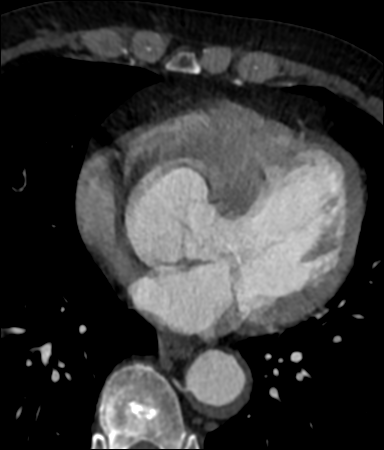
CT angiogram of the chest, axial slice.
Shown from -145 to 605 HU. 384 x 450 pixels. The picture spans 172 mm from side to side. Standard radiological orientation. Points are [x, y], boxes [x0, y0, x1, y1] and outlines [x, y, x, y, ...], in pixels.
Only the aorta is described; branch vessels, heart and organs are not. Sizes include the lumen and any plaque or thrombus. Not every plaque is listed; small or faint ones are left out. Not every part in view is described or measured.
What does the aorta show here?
Descending thoracic aorta [182, 351, 251, 416]: not aneurysmal, dissected or narrowed, diameter about 30 mm. Contrast-filled lumen: outline [207, 351, 219, 351, 232, 356, 245, 378, 240, 392, 224, 404, 209, 404, 198, 399, 190, 390, 186, 390, 189, 369, 195, 360], about 320 HU. Non-calcified plaque or thrombus: outline [234, 354, 237, 354, 249, 369, 251, 387, 248, 398, 239, 410, 228, 416, 210, 416, 199, 411, 191, 403, 188, 392, 205, 404, 219, 407, 231, 402, 242, 391, 246, 378], on the left posterior side.